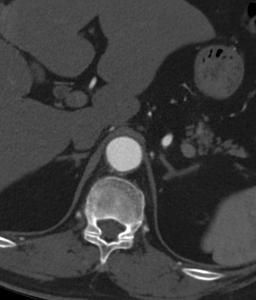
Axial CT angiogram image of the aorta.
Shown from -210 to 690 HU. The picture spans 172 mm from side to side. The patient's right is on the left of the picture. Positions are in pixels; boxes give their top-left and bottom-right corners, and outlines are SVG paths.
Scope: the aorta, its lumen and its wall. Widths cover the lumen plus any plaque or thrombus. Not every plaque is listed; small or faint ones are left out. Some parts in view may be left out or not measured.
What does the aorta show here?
Aorta outline M118 137L130 138L139 145L141 158L135 167L127 170H117L108 161L106 153L107 146L112 140Z: single lumen, without aneurysm or stenosis, measuring 24 by 23 mm.